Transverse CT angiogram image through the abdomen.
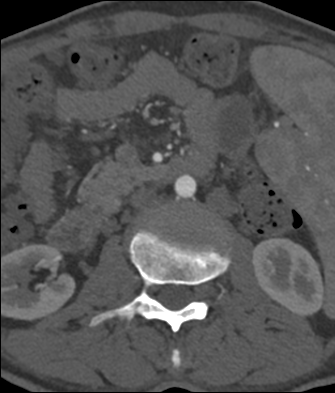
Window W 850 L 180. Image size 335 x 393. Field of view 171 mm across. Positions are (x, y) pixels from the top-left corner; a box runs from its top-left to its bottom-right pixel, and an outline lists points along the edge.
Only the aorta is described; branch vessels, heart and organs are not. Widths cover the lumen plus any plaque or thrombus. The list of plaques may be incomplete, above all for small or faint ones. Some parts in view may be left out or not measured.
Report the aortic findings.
Abdominal aorta: (176, 177)-(194, 195)
- finding: normal
- size: diameter about 10 mm